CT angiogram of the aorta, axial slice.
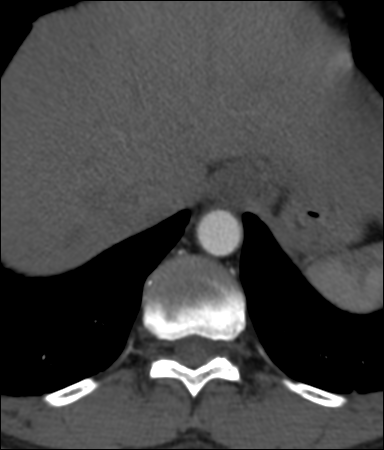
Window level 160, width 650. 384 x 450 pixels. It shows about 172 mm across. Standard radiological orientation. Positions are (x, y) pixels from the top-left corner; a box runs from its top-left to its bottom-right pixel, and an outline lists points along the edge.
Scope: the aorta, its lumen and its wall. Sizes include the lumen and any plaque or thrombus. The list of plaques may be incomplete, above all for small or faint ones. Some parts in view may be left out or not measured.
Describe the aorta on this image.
Aorta outline (211, 212) (228, 213) (239, 227) (236, 245) (225, 254) (213, 254) (201, 243) (198, 236) (200, 223): single lumen, without aneurysm or stenosis, diameter about 19 mm. Contrast-filled lumen: near 250 HU.